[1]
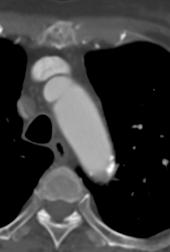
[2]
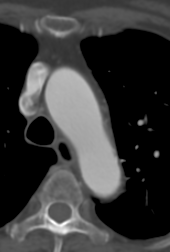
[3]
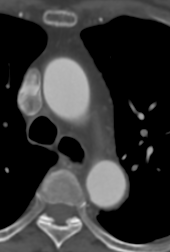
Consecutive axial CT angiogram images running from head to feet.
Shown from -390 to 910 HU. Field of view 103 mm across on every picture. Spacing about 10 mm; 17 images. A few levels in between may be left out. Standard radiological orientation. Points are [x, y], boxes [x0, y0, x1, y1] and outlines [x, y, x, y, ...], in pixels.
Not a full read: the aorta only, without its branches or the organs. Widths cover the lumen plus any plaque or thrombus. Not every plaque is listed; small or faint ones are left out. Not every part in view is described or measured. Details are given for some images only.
Image 1. Aortic arch outline [58, 76, 66, 76, 81, 86, 89, 95, 99, 113, 115, 161, 113, 172, 110, 175, 90, 176, 63, 135, 53, 112, 53, 104, 43, 95, 43, 89, 47, 82]: not aneurysmal, dissected or narrowed, seen along its length, about 25 mm in width. Calcified plaque: [110, 169].
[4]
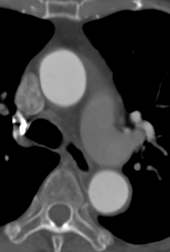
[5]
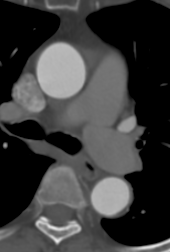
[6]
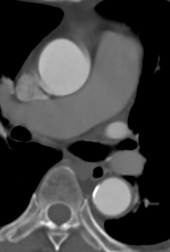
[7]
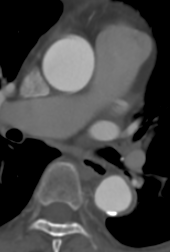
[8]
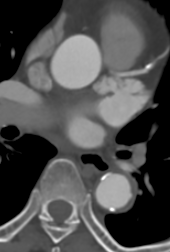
Image 5. Ascending aorta [37, 42, 85, 97]: no aneurysm, dissection or stenosis, measuring 34 by 30 mm. Descending aorta [91, 177, 129, 215]: no aneurysm, dissection or stenosis, measuring 25 by 22 mm.
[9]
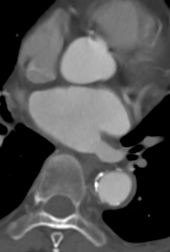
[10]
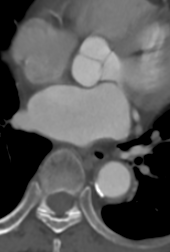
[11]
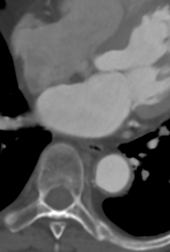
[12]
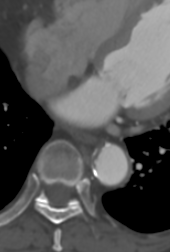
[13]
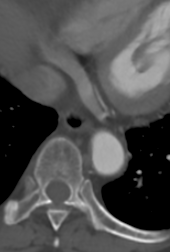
Image 13. Descending aorta [91, 132, 124, 173]: no aneurysm, dissection or stenosis, about 20 mm wide, cut at a slant.
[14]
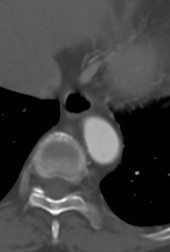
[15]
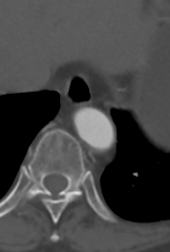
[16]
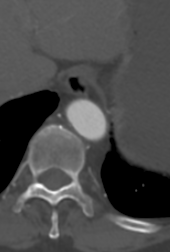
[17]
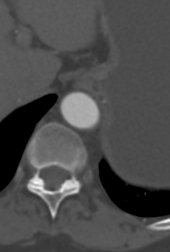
Image 15. Descending aorta [74, 107, 113, 148]: no aneurysm, dissection or stenosis, about 20 mm wide, cut at a slant.
Summary:
No aneurysm, dissection or stenosis on these images. Atherosclerosis, with calcified plaque and non-calcified plaque or thrombus.